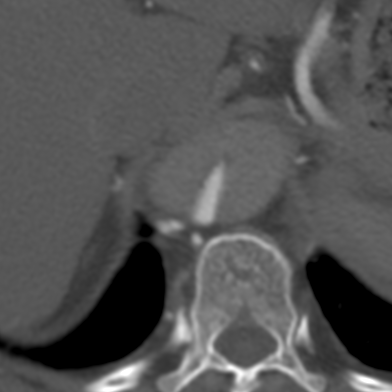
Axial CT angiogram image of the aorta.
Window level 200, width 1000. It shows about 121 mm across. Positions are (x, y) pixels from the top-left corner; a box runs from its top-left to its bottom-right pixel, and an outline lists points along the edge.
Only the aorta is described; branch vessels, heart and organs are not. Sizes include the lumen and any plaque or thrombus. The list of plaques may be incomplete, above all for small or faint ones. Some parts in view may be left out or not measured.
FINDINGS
Aorta outline (230, 122) (260, 122) (270, 126) (284, 146) (284, 163) (273, 187) (250, 214) (236, 220) (199, 223) (159, 198) (154, 175) (159, 163) (176, 148): dissected segment, short axis about 29 mm (oblique cut). True lumen: outline (218, 163) (227, 187) (216, 207) (219, 213) (211, 223) (199, 223) (189, 207), on the right posterior side. Non-calcified wall material: (251, 157), nearly circumferential, near 100 HU.
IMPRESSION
Dissection of the aorta.